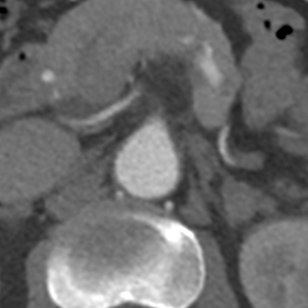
Transverse CT angiography image through the abdomen.
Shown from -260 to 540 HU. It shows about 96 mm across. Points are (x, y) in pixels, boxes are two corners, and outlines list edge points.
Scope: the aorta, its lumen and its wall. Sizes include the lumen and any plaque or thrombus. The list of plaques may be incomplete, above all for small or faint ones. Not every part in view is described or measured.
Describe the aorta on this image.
Abdominal aorta (116, 129)-(175, 195): normal, about 20 mm across. Patent lumen: near 320 HU.